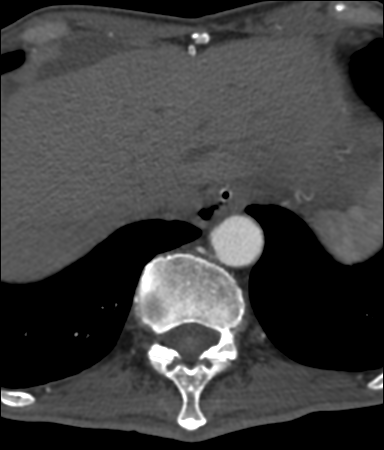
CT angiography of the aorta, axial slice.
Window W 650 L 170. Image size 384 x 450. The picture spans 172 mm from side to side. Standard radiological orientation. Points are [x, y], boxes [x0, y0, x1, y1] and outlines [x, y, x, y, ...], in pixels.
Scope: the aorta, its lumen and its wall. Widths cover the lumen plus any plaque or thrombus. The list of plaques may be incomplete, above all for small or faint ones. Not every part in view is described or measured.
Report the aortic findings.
Aorta outline [231, 216, 247, 218, 260, 230, 260, 251, 249, 263, 226, 264, 216, 255, 212, 244, 212, 232]: no aneurysm, dissection or stenosis, diameter about 22 mm. Patent lumen: about 320 HU.